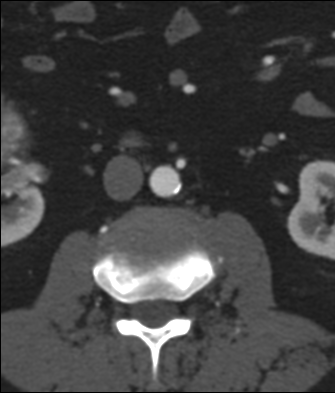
CT angiogram of the abdomen, axial slice.
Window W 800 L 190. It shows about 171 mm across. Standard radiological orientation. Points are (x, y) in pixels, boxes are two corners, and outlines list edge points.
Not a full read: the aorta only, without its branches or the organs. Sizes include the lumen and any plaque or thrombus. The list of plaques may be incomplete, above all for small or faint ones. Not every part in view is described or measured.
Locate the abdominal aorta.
Outline (157, 168) (172, 169) (180, 178) (180, 187) (176, 194) (158, 194) (153, 190) (151, 177).
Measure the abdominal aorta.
16 x 14 mm.
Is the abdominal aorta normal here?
No aneurysm, dissection or stenosis.
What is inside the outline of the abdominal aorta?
Patent lumen: about 350 HU. Wall calcification: (176, 190), along the left posterior wall.